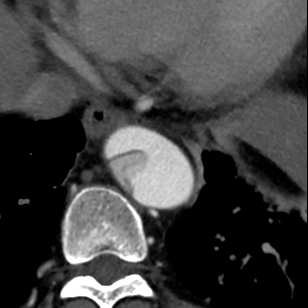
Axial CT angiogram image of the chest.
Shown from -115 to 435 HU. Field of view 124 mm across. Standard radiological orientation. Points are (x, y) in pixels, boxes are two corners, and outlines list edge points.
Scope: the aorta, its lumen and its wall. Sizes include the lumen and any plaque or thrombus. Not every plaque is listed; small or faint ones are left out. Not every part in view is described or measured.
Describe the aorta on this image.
Descending aorta: outline (124, 127) (140, 127) (155, 132) (181, 151) (192, 172) (191, 193) (184, 201) (175, 206) (152, 209) (135, 199) (117, 178) (105, 156) (105, 145) (118, 129)
- finding: dissection
- size: short axis about 27 mm (oblique cut)
- true lumen: (134, 164), on the right side, near 230 HU
- false lumen: (168, 186), around most of the circumference, near 320 HU